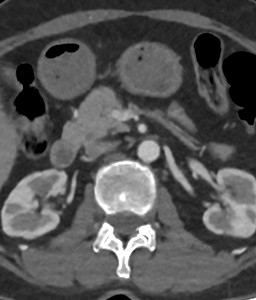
CT angiography of the abdomen, axial slice.
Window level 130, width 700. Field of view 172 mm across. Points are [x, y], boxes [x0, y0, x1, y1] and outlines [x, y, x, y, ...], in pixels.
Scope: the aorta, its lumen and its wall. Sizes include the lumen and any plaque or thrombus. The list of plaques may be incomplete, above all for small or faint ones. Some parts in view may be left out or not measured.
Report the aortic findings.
[{"segment": "abdominal aorta", "location": "[138, 141, 158, 161]", "finding": "no aneurysm, dissection or stenosis", "size": "diameter about 14 mm"}]